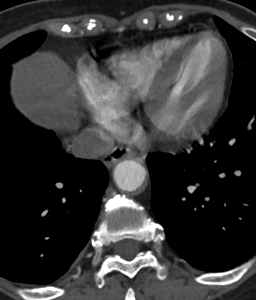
Axial CT angiography image of the chest.
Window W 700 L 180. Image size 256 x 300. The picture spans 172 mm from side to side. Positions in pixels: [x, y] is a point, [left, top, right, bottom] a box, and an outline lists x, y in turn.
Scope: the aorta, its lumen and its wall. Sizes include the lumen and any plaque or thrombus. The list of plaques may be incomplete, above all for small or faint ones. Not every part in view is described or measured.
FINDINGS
Descending thoracic aorta [113, 160, 146, 193]: not aneurysmal, dissected or narrowed, diameter about 23 mm. Non-calcified plaque or thrombus: [140, 189], along the left posterior wall, about 70 HU.
IMPRESSION
No aneurysm, dissection or stenosis here. Atherosclerosis, with non-calcified plaque or thrombus.